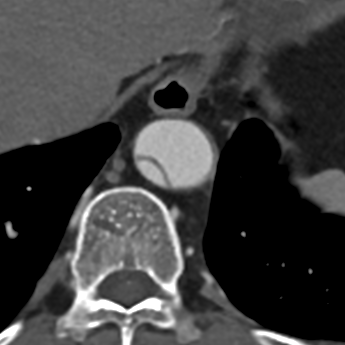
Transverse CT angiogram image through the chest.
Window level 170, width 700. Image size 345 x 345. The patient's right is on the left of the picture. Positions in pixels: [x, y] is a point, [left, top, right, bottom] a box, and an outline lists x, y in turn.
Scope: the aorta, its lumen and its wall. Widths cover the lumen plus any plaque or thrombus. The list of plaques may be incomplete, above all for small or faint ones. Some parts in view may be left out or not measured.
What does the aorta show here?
Descending aorta: [134, 118, 216, 188]
- finding: dissection
- true lumen: outline [136, 154, 150, 157, 161, 167, 165, 178, 163, 186, 154, 184, 139, 170, 134, 162], along the right posterior wall, about 310 HU
- false lumen: [184, 153], about 300 HU